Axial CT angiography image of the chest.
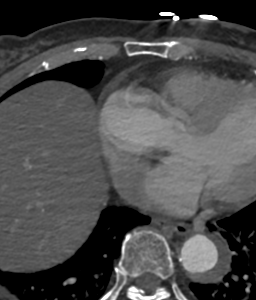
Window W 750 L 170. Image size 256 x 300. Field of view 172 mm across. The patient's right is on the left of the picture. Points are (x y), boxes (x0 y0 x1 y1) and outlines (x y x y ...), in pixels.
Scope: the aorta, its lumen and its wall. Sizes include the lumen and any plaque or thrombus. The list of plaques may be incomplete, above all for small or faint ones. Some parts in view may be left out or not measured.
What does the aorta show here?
[{"segment": "descending thoracic aorta", "location": "(175 233 228 281)", "finding": "non-enhancing thickening of the wall", "size": "diameter about 33 mm", "contrast-filled lumen": "(199 254), taking 55% of the vessel's area, about 290 HU", "wall thickening": "(219 267), along the left posterior wall, about 40 HU"}]